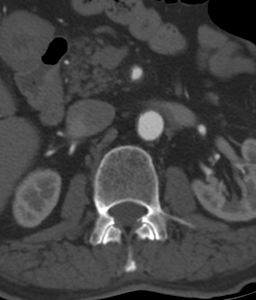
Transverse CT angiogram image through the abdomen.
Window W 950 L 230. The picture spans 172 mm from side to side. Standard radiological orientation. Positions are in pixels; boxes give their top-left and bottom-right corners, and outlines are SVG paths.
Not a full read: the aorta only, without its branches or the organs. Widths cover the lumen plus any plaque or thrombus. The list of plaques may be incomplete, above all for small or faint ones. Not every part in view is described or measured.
FINDINGS
Abdominal aorta x1=139 y1=113 x2=161 y2=138: no aneurysm, dissection or stenosis, 18 x 15 mm. Lumen: about 410 HU.
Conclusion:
No aneurysm, dissection or stenosis here.